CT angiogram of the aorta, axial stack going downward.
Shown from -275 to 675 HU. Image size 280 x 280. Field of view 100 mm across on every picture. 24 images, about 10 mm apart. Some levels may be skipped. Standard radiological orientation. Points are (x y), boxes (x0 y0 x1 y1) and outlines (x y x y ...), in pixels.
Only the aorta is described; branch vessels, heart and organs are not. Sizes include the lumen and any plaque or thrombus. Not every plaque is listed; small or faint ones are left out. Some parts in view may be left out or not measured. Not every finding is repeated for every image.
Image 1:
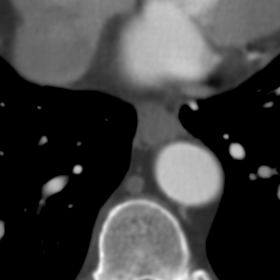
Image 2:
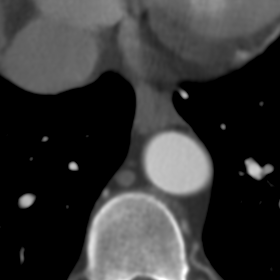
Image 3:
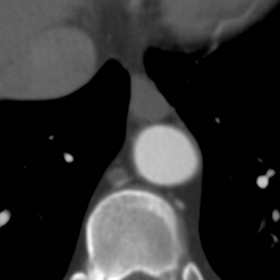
Image 2. Descending thoracic aorta (145 132 209 193): normal, 25 x 21 mm.
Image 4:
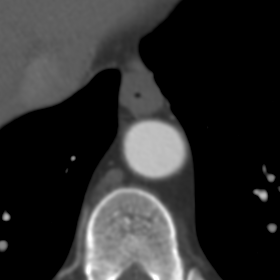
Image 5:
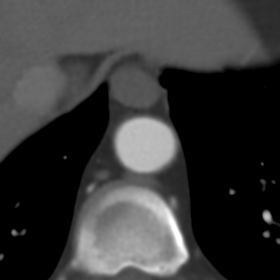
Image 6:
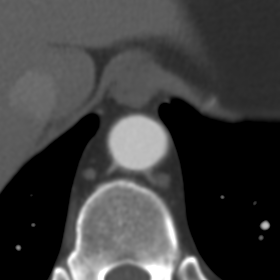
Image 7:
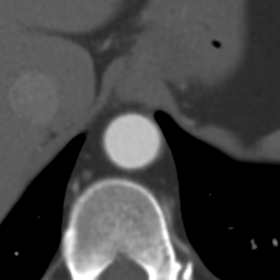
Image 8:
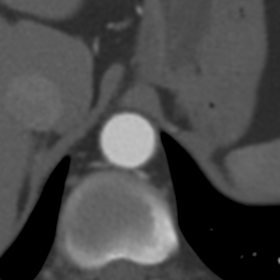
Image 7. Aorta (103 114 159 167): normal, measuring 20 by 19 mm.
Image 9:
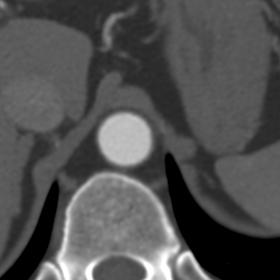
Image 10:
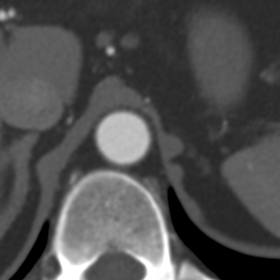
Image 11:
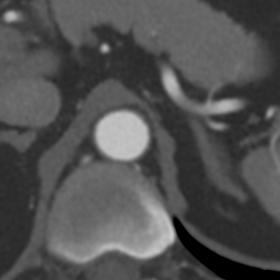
Image 11. Aorta (96 110 147 160): unremarkable, diameter about 19 mm.
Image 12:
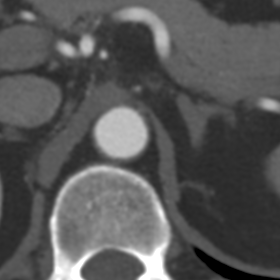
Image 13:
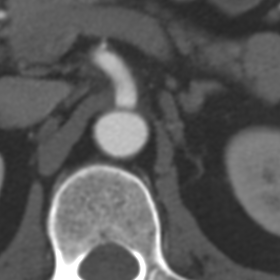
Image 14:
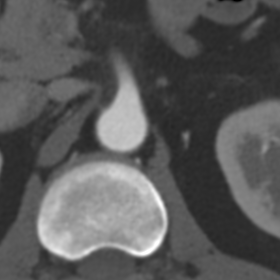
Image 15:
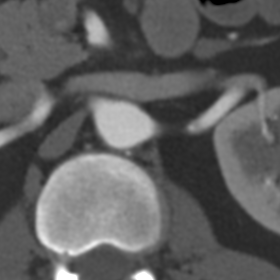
Image 13. Abdominal aorta (94 82 146 156): unremarkable, short axis about 17 mm (oblique cut).
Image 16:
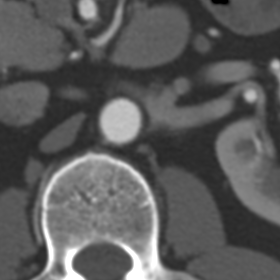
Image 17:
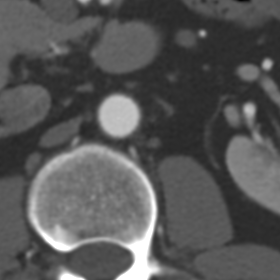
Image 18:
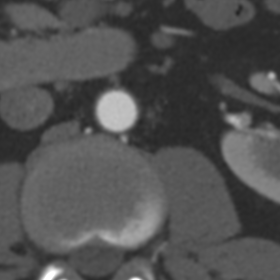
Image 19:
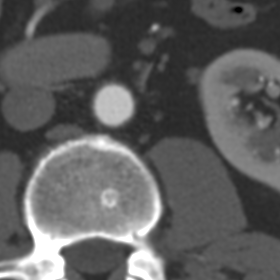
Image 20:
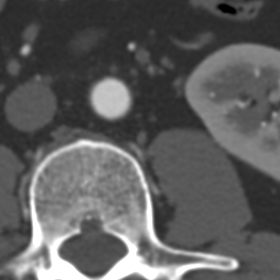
Image 16. Abdominal aorta (100 99 140 143): normal, 16 x 15 mm.
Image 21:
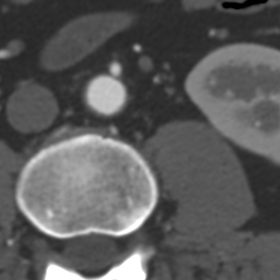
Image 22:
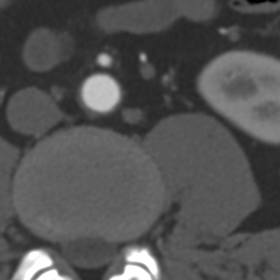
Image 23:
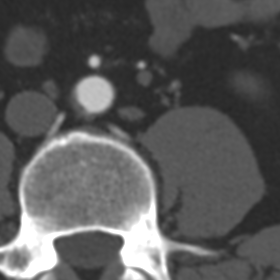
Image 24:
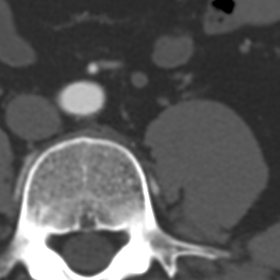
Image 23. Abdominal aorta (77 76 112 113): unremarkable, diameter about 13 mm.
Impression:
Normal aorta on these images.